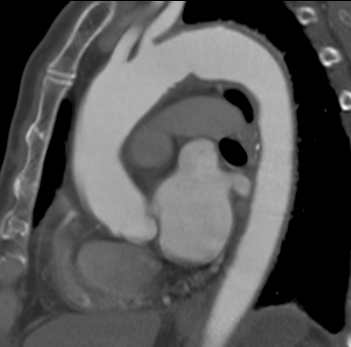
Oblique sagittal (candy-cane) CT angiography reformat of the thoracic aorta.
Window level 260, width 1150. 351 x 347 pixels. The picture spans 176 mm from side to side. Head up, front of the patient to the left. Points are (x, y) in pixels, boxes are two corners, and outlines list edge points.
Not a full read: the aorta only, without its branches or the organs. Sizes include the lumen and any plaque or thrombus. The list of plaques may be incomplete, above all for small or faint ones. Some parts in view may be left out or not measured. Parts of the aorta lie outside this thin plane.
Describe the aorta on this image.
Aorta from the ascending part to the descending thoracic part: outline (212, 23) (248, 35) (270, 53) (286, 80) (292, 115) (291, 184) (279, 236) (249, 306) (221, 346) (203, 343) (255, 190) (261, 133) (252, 93) (239, 81) (187, 74) (138, 120) (119, 160) (145, 201) (84, 201) (72, 173) (81, 103) (111, 56) (129, 50) (131, 57) (139, 45)
- finding: single lumen, without aneurysm or stenosis
- size: greatest width here about 31 mm